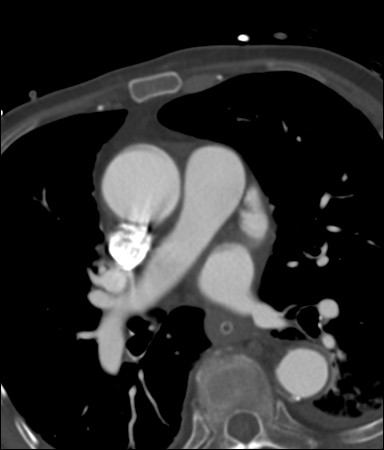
CT angiogram of the chest, axial slice.
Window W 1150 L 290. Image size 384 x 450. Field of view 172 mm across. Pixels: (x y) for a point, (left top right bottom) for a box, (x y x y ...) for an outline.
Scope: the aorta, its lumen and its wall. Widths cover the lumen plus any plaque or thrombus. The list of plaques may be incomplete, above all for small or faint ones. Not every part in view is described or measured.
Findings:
Descending thoracic aorta outline (288 350 311 350 326 357 326 380 317 392 299 399 291 399 288 396 288 390 276 375 276 368): single lumen, without aneurysm or stenosis, diameter about 23 mm.
Summary:
No aneurysm, dissection or stenosis here.